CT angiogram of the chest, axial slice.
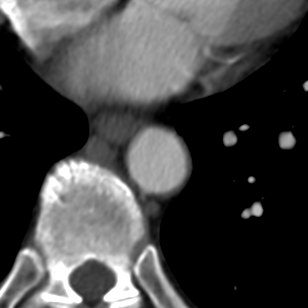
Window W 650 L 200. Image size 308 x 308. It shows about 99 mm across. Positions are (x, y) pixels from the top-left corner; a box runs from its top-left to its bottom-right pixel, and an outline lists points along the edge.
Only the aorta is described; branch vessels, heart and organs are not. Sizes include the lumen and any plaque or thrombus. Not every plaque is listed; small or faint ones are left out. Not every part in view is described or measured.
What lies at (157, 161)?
Patent lumen of the descending thoracic aorta.
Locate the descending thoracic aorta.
(128, 129)-(185, 192).
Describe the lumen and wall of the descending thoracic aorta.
Patent lumen: near 300 HU.
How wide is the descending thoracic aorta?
Diameter about 20 mm.
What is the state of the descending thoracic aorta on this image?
Not aneurysmal, dissected or narrowed.